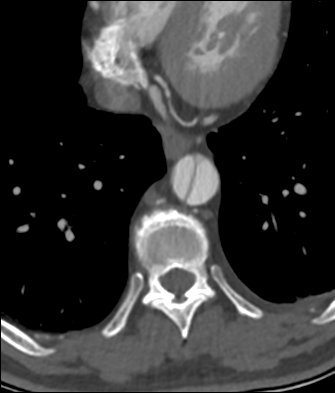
Transverse CT angiography image through the chest.
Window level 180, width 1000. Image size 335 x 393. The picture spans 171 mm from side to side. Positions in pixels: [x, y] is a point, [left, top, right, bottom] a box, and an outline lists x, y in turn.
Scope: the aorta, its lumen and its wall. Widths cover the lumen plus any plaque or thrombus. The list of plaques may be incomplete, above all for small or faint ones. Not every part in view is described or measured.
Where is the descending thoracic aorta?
[172, 155, 218, 205].
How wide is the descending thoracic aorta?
About 25 mm across.
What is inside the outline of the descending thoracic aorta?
True lumen: [183, 175], along the right anterior wall, about 400 HU. False lumen: [205, 184], on the left posterior side, about 410 HU.
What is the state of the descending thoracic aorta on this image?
Dissection, with two lumens.